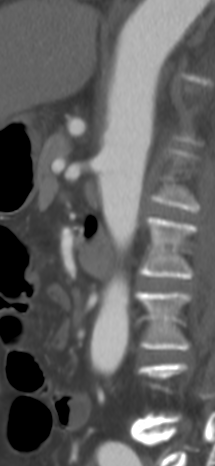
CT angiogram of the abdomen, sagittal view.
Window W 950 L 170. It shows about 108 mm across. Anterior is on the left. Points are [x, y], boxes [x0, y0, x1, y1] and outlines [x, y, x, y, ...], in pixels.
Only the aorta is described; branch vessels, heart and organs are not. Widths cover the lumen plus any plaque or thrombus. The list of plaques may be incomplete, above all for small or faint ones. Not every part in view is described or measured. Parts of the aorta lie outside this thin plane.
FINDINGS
Aorta from the descending thoracic part to the abdominal part outline [146, 0, 208, 0, 172, 45, 158, 69, 151, 97, 151, 133, 144, 158, 135, 225, 128, 242, 125, 245, 117, 245, 104, 211, 100, 173, 96, 171, 96, 159, 104, 145, 105, 132, 109, 125, 109, 96, 114, 83, 122, 32, 129, 19]: not aneurysmal, dissected or narrowed, greatest width here about 25 mm.
Abdominal aorta [90, 280, 127, 371]: single lumen, without aneurysm or stenosis, up to about 16 mm wide on this picture.
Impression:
No aneurysm, dissection or stenosis here.